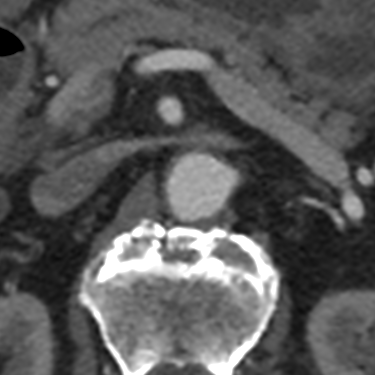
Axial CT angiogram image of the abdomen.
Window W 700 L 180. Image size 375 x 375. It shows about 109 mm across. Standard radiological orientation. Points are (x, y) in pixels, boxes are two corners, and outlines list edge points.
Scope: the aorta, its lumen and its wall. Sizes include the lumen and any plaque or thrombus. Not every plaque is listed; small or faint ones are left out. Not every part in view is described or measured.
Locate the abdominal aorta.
(168, 154)-(234, 220).
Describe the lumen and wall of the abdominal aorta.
Contrast-filled lumen: near 280 HU.
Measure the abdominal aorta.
20 x 18 mm.
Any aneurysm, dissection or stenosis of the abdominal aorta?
Not aneurysmal, dissected or narrowed.